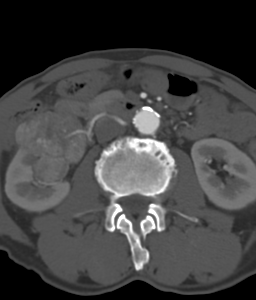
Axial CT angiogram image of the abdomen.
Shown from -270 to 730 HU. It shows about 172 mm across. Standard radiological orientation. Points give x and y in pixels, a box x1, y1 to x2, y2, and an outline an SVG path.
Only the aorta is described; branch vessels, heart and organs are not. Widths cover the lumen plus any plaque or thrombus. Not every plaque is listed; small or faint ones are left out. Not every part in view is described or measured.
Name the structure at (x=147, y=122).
Patent lumen of the abdominal aorta.
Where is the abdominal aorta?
Outline M142 107H149L159 115L160 128L152 135L143 136L132 126V116Z.
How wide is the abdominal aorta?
Measuring 20 by 19 mm.
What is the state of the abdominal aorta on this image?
Single lumen, without aneurysm or stenosis.
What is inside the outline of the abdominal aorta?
Patent lumen: (x=147, y=122), about 480 HU. Wall calcification: (x=147, y=108), along the anterior wall.